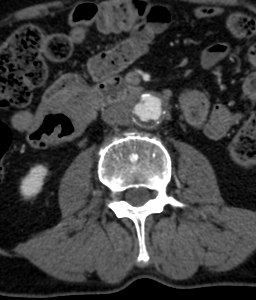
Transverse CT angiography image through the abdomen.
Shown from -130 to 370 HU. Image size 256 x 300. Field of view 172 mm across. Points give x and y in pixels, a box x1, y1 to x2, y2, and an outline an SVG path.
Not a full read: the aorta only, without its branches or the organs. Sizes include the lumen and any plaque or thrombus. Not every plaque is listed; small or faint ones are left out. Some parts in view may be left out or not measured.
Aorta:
Abdominal aorta outline M140 93H155L159 95L163 101V113L160 119L151 125L139 123L132 113V102Z: thickened wall, lumen only mildly narrowed, diameter about 22 mm. Lumen: outline M150 94L160 100V115L155 120L152 118L146 121L141 120L133 111L134 107L141 101V98L145 99Z, 60% of the cross-section, near 250 HU. Non-calcified wall material: (x=137, y=100), on the right anterior side; (x=149, y=122), on the posterior side. Calcified plaque: (x=144, y=95), on the anterior side.
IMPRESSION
Wall thickening (plaque or thrombus) of the abdominal aorta. Aortic wall calcification.